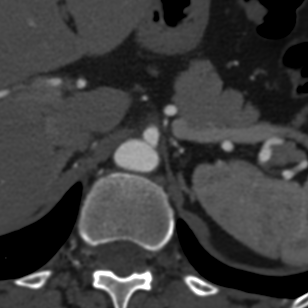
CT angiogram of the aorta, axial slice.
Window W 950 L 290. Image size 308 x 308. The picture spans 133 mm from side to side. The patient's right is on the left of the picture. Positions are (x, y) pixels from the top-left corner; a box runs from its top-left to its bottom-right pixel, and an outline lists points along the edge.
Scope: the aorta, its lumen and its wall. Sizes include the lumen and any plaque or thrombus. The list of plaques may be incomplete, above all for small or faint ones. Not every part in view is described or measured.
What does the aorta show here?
Aorta outline (128, 139) (147, 139) (155, 145) (158, 163) (152, 170) (141, 172) (126, 169) (114, 160) (117, 147): not aneurysmal, dissected or narrowed, about 15 mm wide, cut at a slant.